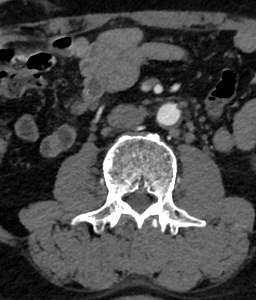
Transverse CT angiography image through the abdomen.
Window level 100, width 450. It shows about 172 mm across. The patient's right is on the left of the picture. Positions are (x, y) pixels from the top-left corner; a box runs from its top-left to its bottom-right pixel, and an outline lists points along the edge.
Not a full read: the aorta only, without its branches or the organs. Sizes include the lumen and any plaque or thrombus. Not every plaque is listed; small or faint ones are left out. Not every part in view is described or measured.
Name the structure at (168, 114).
Patent lumen of the abdominal aorta.
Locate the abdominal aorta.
(157, 104)-(182, 128).
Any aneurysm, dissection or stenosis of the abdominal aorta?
Single lumen, without aneurysm or stenosis.
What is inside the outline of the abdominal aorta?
Patent lumen: outline (165, 104) (174, 104) (179, 111) (177, 120) (170, 125) (159, 122) (157, 119) (159, 109), near 230 HU.
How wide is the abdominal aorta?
Diameter about 17 mm.